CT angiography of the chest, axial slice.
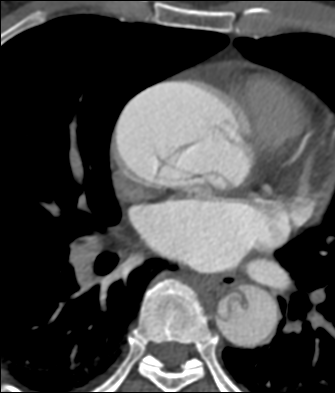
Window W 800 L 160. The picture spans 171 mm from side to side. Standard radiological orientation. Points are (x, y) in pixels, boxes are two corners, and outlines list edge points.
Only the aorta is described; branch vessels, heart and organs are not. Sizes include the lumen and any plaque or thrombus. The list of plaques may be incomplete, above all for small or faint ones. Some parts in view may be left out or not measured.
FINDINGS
Ascending aorta (114, 81)-(253, 197): dissected, with a true and a false lumen, 73 x 59 mm. True lumen: outline (210, 117) (246, 133) (241, 136) (252, 147) (253, 163) (244, 180) (225, 189) (208, 183) (211, 193) (202, 197) (162, 186) (165, 153) (188, 136) (209, 136) (204, 125), along the left posterior wall. False lumen: outline (167, 81) (197, 81) (219, 90) (243, 110) (249, 132) (230, 127) (218, 116) (210, 116) (203, 125) (207, 134) (188, 135) (173, 143) (161, 159) (160, 185) (147, 186) (121, 171) (124, 166) (119, 165) (115, 157) (115, 129) (122, 111) (133, 98) (151, 86), on the right anterior side, near 370 HU.
Descending aorta (216, 284)-(277, 346): dissected, with a true and a false lumen, diameter about 32 mm. True lumen: outline (232, 292) (237, 292) (240, 296) (236, 296) (220, 306) (220, 308) (226, 308) (229, 315) (218, 317) (219, 301), on the right anterior side; outline (241, 284) (256, 286) (260, 290) (245, 295) (238, 288), on the anterior side. False lumen: outline (263, 290) (273, 298) (277, 306) (277, 321) (271, 332) (253, 346) (237, 345) (228, 340) (216, 324) (217, 318) (227, 318) (231, 314) (229, 312) (231, 306) (225, 307) (224, 305) (236, 298) (242, 307) (248, 302) (247, 296), about 300 HU.
Impression:
Dissection of the ascending aorta and descending aorta. The ascending aorta is involved: Stanford type A.